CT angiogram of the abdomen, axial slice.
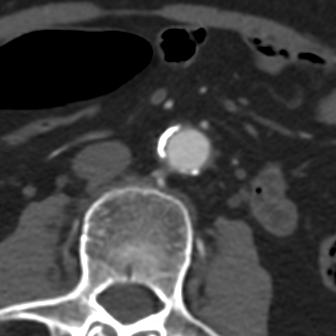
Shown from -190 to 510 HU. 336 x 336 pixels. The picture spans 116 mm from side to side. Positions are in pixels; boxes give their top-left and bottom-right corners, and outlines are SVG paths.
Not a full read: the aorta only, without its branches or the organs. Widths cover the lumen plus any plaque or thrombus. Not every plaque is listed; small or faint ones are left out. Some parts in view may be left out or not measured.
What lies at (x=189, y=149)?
Lumen of the abdominal aorta.
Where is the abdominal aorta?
x1=159 y1=129 x2=207 y2=176.
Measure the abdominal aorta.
Diameter about 17 mm.
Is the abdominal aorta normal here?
Single lumen, without aneurysm or stenosis.
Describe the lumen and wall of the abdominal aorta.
Lumen: outline M183 131H195L207 141V156L193 170L172 163L170 156L173 154L167 152L171 136Z. Calcified plaque: (x=162, y=142), on the right side; (x=168, y=133), on the right anterior side.